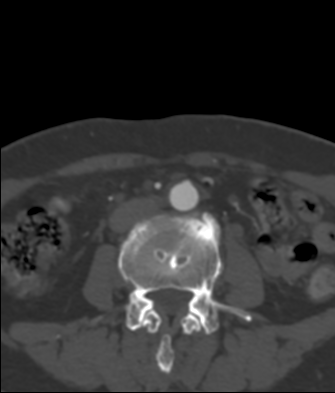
Transverse CT angiography image through the abdomen.
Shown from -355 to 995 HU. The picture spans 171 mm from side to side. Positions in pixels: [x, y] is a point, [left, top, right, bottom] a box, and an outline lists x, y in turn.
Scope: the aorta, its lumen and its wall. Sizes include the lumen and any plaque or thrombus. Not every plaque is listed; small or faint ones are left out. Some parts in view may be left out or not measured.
Aorta:
Abdominal aorta [169, 182, 197, 210]: unremarkable, about 15 mm across. Contrast-filled lumen: about 490 HU.
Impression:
Normal aorta here.